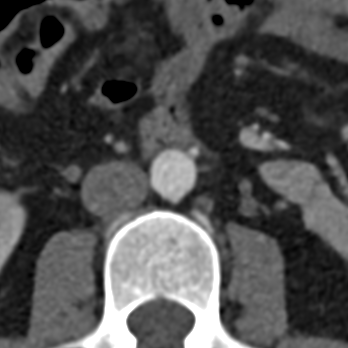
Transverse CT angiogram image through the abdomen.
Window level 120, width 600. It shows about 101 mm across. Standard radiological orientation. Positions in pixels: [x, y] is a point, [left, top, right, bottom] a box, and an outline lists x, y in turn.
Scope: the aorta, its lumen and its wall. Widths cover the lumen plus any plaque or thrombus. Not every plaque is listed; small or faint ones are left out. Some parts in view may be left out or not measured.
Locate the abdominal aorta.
[150, 151, 195, 199].
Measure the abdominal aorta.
About 14 mm across.
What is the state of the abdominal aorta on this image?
Unremarkable.
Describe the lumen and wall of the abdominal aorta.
Lumen: about 250 HU.